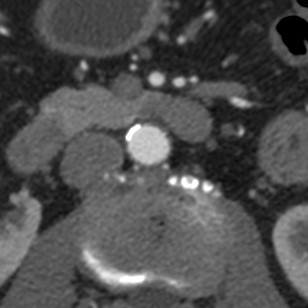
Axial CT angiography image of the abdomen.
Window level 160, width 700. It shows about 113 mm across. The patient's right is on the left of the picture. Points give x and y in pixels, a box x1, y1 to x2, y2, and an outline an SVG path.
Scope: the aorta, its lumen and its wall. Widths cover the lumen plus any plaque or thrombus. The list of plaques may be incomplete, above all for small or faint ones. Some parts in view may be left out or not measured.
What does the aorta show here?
Abdominal aorta: x1=124 y1=123 x2=167 y2=162
- finding: no aneurysm, dissection or stenosis
- size: about 13 mm wide, cut at a slant
- calcified plaque: (x=128, y=137), along the right anterior wall